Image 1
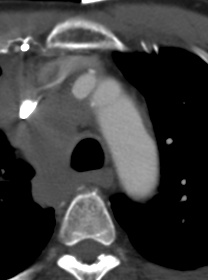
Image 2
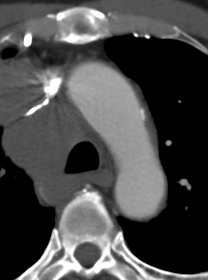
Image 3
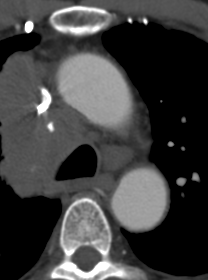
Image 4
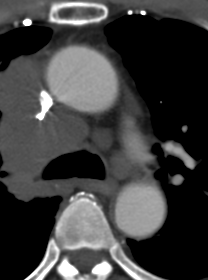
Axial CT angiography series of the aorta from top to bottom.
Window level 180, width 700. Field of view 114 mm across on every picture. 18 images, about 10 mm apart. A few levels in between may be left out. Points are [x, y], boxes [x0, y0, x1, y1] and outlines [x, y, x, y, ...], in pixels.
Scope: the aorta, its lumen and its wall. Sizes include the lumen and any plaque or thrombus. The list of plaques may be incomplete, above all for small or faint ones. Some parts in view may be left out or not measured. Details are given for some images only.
Image 4. Ascending aorta [47, 46, 116, 111]: slightly wide (borderline), with no dissection or stenosis, about 38 mm across. Descending aorta [111, 183, 165, 238]: single lumen, without aneurysm or stenosis, about 30 mm across. Non-calcified plaque or thrombus: [113, 209], on the right side.
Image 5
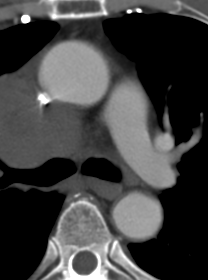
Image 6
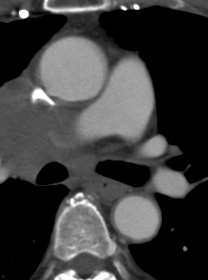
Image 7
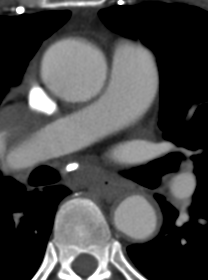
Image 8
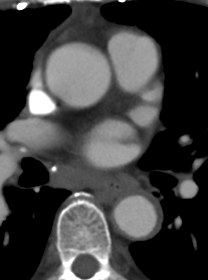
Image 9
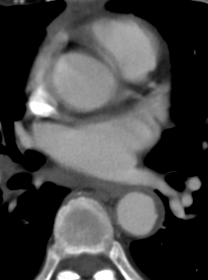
Image 7. Ascending aorta [41, 39, 106, 101]: borderline calibre; not dissected or narrowed, 37 x 34 mm. Descending aorta [112, 193, 161, 242]: no aneurysm, dissection or stenosis, measuring 28 by 27 mm. Lumen: [135, 217]. Non-calcified plaque or thrombus: [126, 237], on the right posterior side; [154, 204], along the left anterior wall.
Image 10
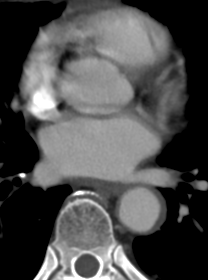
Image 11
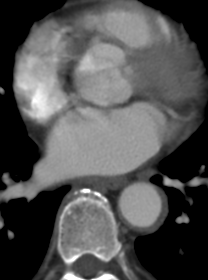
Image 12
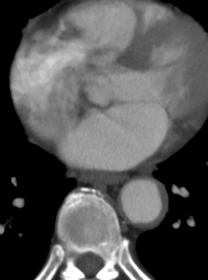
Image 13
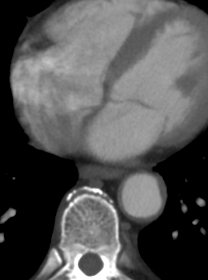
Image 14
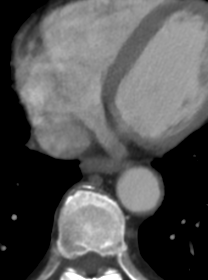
Image 14. Descending aorta [118, 168, 163, 212]: single lumen, without aneurysm or stenosis, 26 x 25 mm. Non-calcified plaque or thrombus: [160, 183], on the left anterior side.
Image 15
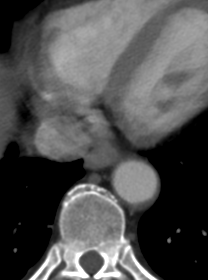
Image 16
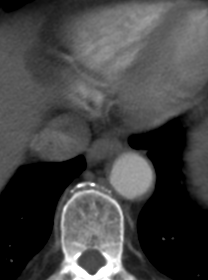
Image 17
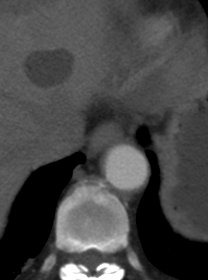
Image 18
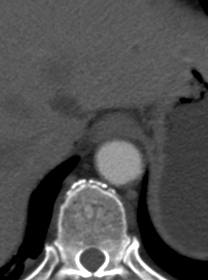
Image 18. Aorta [95, 135, 144, 184]: single lumen, without aneurysm or stenosis, about 27 mm across. Lumen: [118, 161]. Non-calcified plaque or thrombus: [125, 139], on the left anterior side.
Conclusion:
Mild dilatation of the descending aorta, seen on image 3. Borderline calibre of the ascending aorta, seen from images 4 to 8. No dissection or stenosis on these images. Atherosclerosis, with calcified and non-calcified wall material.